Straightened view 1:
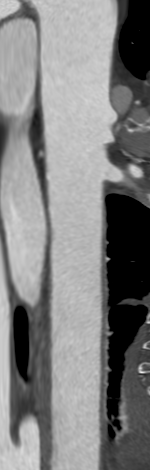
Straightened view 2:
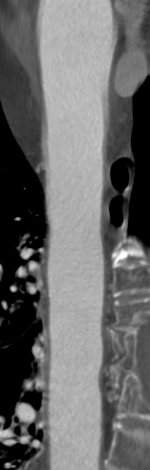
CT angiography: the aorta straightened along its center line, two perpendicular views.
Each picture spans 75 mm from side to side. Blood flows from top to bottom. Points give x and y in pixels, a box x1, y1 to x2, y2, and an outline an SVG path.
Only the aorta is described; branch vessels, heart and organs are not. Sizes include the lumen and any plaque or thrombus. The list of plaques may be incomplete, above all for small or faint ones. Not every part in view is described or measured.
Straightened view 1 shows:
[{"segment": "aorta from the ascending part to the descending thoracic part", "location": "x1=28 y1=0 x2=116 y2=469", "finding": "borderline in width in the ascending part, below aneurysm size; no dissection or stenosis", "size": "up to about 36 mm wide on this picture"}]
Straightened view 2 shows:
[{"segment": "aorta from the ascending part to the descending thoracic part", "location": "x1=38 y1=0 x2=114 y2=469", "finding": "slightly wide in the ascending part (borderline), with no dissection or stenosis", "size": "greatest width here about 37 mm"}]
Summary:
Borderline calibre of the ascending aorta.